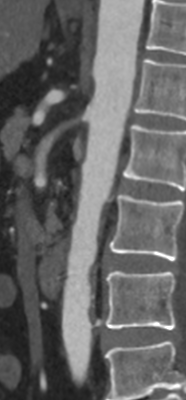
CT angiography of the abdomen, sagittal view.
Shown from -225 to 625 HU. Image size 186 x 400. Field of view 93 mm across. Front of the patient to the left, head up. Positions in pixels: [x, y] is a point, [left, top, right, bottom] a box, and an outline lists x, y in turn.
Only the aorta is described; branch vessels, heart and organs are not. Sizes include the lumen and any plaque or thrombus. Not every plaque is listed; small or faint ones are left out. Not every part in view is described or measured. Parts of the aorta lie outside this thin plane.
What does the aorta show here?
Aorta from the descending thoracic part to the abdominal part: outline [101, 0, 144, 0, 131, 99, 106, 199, 110, 203, 102, 213, 104, 222, 90, 266, 96, 269, 96, 283, 89, 290, 94, 295, 89, 356, 87, 361, 70, 361, 63, 340, 62, 286, 87, 155, 89, 126, 81, 120, 95, 92, 92, 71]
- finding: no aneurysm, dissection or stenosis
- size: up to about 21 mm wide on this picture
- non-calcified wall material: [91, 312]; [92, 277]; [101, 220]